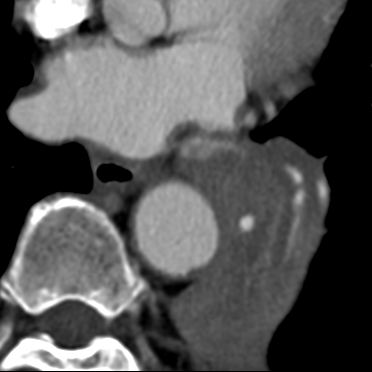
Transverse CT angiogram image through the chest.
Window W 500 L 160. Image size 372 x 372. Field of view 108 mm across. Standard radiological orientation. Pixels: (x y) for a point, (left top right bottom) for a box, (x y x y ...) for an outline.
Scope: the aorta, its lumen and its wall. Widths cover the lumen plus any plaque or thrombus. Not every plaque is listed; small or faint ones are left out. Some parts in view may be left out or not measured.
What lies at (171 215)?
Lumen of the descending thoracic aorta.
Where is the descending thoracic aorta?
Outline (167 183 188 186 211 209 216 224 213 254 185 272 158 268 138 246 136 214 143 200).
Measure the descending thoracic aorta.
About 25 mm across.
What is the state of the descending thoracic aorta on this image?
Not aneurysmal, dissected or narrowed.
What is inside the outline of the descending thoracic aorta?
Lumen: near 220 HU.